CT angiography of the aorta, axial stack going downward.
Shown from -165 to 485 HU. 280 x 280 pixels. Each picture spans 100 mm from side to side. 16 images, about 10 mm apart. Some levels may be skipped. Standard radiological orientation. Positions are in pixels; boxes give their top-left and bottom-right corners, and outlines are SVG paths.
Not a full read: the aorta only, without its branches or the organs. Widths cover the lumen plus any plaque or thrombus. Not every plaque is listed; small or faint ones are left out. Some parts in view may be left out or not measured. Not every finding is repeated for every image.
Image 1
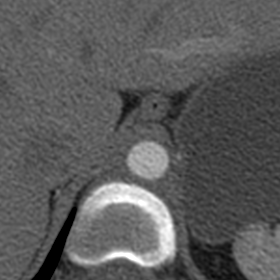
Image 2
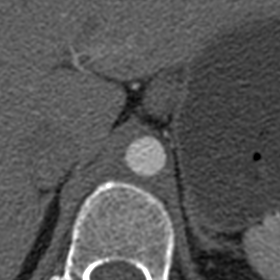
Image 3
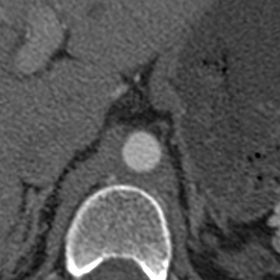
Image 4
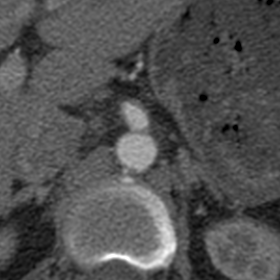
Image 2. Aorta outline M144 135H152L165 154V164L153 176H139L125 164L127 147Z: single lumen, without aneurysm or stenosis, diameter about 14 mm.
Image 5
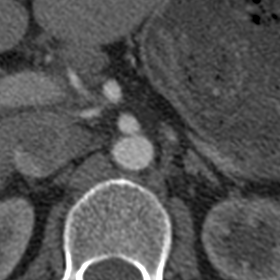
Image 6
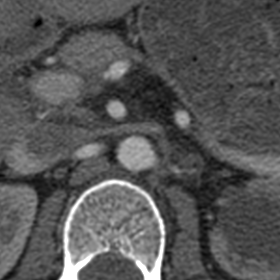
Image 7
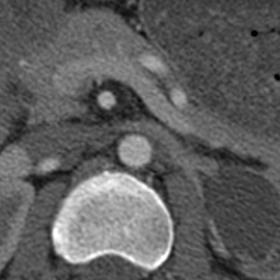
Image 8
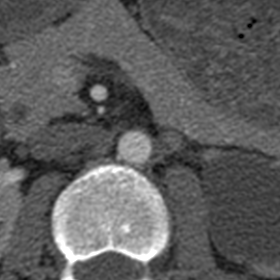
Image 8. Abdominal aorta outline M127 132H141L150 139V155L143 162H129L117 154L119 138Z: not aneurysmal, dissected or narrowed, about 12 mm across.
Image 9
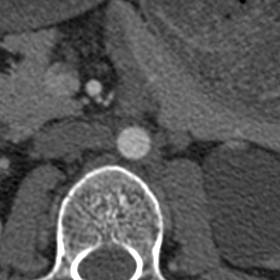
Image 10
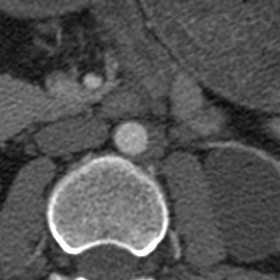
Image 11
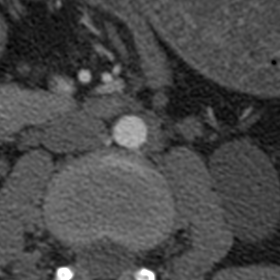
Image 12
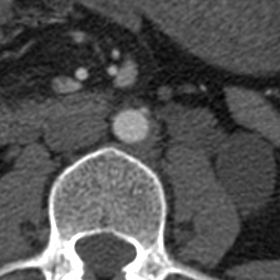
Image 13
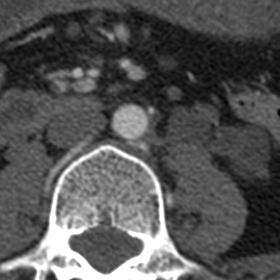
Image 12. Abdominal aorta outline M123 109H139L147 117V135L139 142H124L114 132V117Z: not aneurysmal, dissected or narrowed, measuring 13 by 12 mm.
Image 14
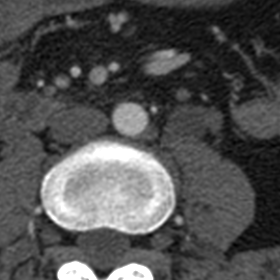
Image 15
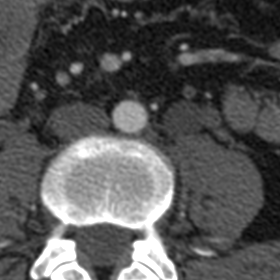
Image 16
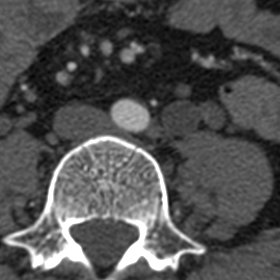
Image 16. Abdominal aorta outline M119 100H133L147 110L148 123L140 131H124L112 121V105Z: not aneurysmal, dissected or narrowed, 14 x 11 mm.
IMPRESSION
No aneurysm, dissection or stenosis on these images.